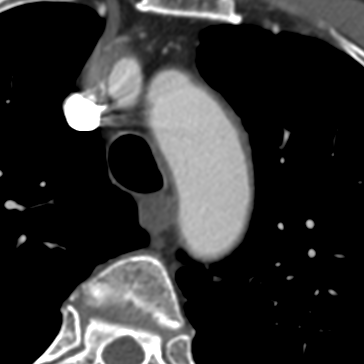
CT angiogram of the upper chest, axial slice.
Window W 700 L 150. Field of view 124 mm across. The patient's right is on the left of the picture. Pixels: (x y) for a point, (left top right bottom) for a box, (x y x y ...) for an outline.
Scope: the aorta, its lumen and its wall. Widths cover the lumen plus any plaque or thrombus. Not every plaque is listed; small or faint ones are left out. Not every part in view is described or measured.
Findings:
Aortic arch (148 69 249 257): not aneurysmal, dissected or narrowed, cut lengthwise, about 26 mm wide.
IMPRESSION
No aneurysm, dissection or stenosis here.